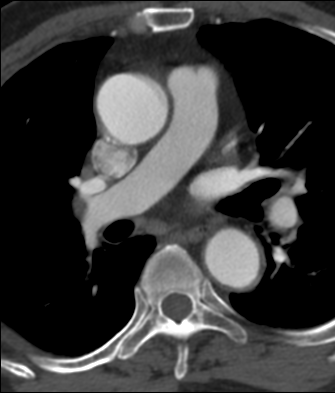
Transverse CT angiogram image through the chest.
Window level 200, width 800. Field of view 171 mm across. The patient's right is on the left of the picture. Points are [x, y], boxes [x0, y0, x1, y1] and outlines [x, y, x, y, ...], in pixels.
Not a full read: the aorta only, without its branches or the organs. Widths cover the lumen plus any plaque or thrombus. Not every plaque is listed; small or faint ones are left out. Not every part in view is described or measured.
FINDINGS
Ascending aorta outline [115, 75, 130, 75, 147, 81, 156, 86, 164, 98, 165, 117, 159, 130, 144, 142, 119, 142, 106, 131, 105, 125, 98, 115, 98, 91, 107, 80]: borderline in width, below aneurysm size; no dissection or stenosis, measuring 37 by 34 mm. Contrast-filled lumen: near 400 HU.
Descending thoracic aorta outline [225, 228, 252, 233, 260, 245, 261, 273, 256, 279, 256, 284, 248, 290, 231, 290, 220, 286, 208, 276, 204, 268, 202, 256, 204, 239, 210, 233]: wider than usual, about 32 mm across.
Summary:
Borderline calibre of the ascending aorta. Mild dilatation of the descending thoracic aorta.